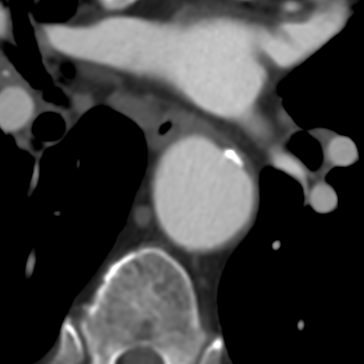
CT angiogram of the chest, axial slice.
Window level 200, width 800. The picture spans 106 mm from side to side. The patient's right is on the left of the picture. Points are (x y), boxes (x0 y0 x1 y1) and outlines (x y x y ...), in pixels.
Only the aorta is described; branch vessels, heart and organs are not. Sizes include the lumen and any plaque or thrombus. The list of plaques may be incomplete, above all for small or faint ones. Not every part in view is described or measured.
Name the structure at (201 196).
Contrast-filled lumen of the descending aorta.
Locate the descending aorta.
(156 137 254 248).
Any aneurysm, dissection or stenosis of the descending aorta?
Wider than usual; no dissection or stenosis.
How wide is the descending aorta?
34 x 29 mm.
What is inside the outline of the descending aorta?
Contrast-filled lumen: near 370 HU. Non-calcified wall material: (220 144), on the anterior side; (235 237), on the left posterior side. Calcified plaque: (230 153), on the left anterior side.